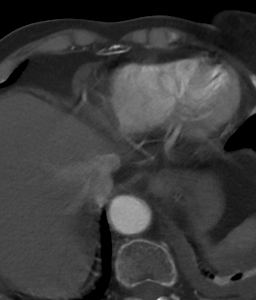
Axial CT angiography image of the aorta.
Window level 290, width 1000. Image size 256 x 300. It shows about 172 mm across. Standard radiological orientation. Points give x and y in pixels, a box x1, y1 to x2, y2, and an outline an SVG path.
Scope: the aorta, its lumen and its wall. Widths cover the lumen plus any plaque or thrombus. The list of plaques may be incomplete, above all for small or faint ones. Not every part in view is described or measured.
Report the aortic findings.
Aorta: outline M120 196L135 198L147 208L149 219L143 229L137 232L124 233L115 227L111 220L110 207L112 201Z
- finding: no aneurysm, dissection or stenosis
- size: short axis about 24 mm (oblique cut)